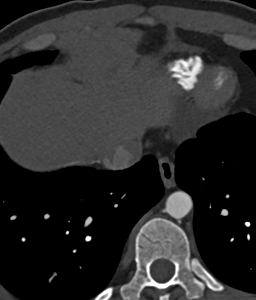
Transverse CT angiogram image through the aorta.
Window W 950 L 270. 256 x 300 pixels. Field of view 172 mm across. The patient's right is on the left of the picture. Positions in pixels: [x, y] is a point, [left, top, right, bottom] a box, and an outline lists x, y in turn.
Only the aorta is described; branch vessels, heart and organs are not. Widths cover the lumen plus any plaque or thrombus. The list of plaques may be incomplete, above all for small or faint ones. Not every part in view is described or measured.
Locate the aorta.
[166, 192, 191, 217].
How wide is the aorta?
18 x 16 mm.
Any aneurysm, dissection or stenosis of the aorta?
Normal.
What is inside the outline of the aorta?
Contrast-filled lumen: near 400 HU.